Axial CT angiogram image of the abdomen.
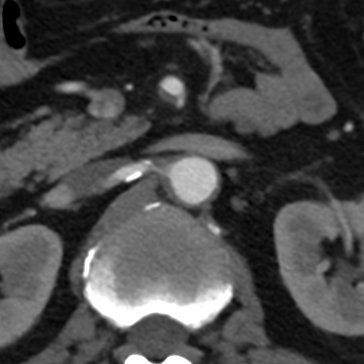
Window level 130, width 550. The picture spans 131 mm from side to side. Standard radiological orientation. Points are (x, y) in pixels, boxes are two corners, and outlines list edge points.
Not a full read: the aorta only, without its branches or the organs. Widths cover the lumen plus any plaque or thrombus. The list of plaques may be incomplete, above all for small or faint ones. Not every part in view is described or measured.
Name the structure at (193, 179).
Patent lumen of the abdominal aorta.
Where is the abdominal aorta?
Outline (184, 158) (207, 161) (215, 171) (215, 184) (203, 200) (186, 201) (176, 193) (171, 171).
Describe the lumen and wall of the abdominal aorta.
Patent lumen: about 260 HU.
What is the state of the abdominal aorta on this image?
Single lumen, without aneurysm or stenosis.
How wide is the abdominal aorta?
About 16 mm across.